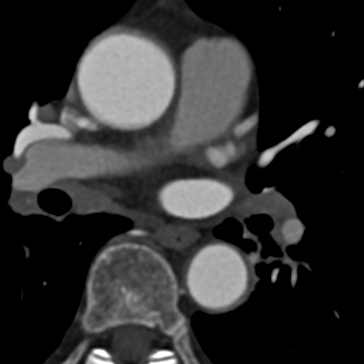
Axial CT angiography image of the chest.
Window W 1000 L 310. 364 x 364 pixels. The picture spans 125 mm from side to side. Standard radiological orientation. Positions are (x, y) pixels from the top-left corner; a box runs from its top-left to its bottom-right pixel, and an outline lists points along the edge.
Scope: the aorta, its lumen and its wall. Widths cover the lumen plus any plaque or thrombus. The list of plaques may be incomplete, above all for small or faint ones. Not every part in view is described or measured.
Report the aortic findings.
Proximal ascending aorta: outline (108, 36) (134, 36) (146, 40) (171, 65) (171, 97) (163, 111) (147, 123) (114, 125) (102, 121) (82, 98) (80, 64) (84, 56)
- finding: no aneurysm, dissection or stenosis
- size: diameter about 32 mm
- patent lumen: about 500 HU
Descending thoracic aorta: outline (207, 247) (228, 247) (239, 256) (245, 268) (243, 290) (223, 306) (202, 304) (188, 284) (195, 257)
- finding: no aneurysm, dissection or stenosis
- size: about 21 mm across
- patent lumen: about 470 HU